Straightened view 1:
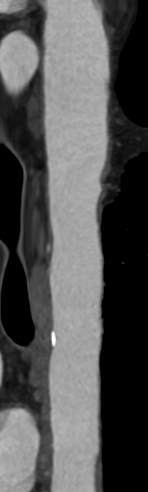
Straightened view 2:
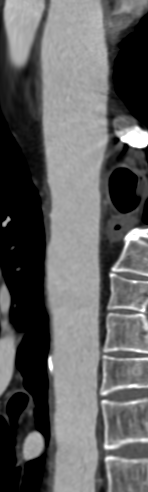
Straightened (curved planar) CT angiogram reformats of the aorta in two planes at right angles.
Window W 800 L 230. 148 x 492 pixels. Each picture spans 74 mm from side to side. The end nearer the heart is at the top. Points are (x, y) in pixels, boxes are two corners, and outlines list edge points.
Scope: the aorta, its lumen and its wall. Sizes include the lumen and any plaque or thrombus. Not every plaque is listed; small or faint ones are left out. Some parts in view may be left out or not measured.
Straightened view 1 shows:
Aorta from the ascending part to the descending thoracic part (43, 0)-(112, 491): single lumen, without aneurysm or stenosis, up to about 32 mm wide on this picture. Non-calcified wall material: (97, 472); (99, 210); outline (107, 156) (110, 157) (109, 171) (101, 181) (100, 176). Wall calcification: (53, 339).
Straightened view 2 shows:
Aorta from the ascending part to the descending thoracic part (40, 0)-(108, 491): no aneurysm, dissection or stenosis, up to about 34 mm wide on this picture. Non-calcified wall material: (46, 196); (51, 404). Wall calcification: (50, 365).
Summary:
No aneurysm, dissection or stenosis here. Atherosclerosis, with calcified and non-calcified wall material.